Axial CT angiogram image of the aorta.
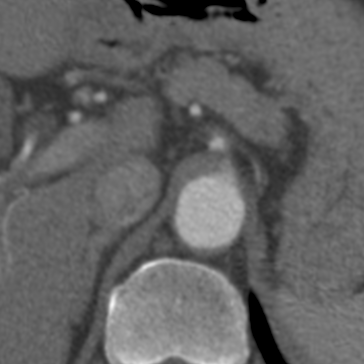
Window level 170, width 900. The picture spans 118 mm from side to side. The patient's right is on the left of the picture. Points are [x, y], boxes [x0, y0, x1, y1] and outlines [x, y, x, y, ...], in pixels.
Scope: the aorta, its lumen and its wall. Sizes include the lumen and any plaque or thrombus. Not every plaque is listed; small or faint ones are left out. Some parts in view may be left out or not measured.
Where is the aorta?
[175, 176, 244, 247].
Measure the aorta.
24 x 22 mm.
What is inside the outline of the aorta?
Contrast-filled lumen: near 320 HU.
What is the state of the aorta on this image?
No aneurysm, dissection or stenosis.